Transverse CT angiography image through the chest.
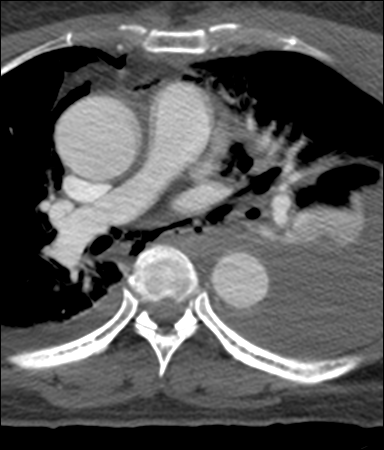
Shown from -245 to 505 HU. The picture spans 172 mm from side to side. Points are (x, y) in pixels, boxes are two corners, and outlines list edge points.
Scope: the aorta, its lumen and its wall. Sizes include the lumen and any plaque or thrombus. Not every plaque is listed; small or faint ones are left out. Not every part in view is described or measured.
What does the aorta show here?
Ascending aorta outline (95, 96) (107, 96) (119, 101) (134, 114) (138, 127) (138, 146) (132, 161) (125, 170) (110, 179) (75, 174) (63, 161) (57, 147) (56, 127) (62, 115) (77, 102): borderline in width, below aneurysm size; no dissection or stenosis, diameter about 37 mm.
Descending thoracic aorta outline (228, 252) (253, 257) (266, 272) (266, 293) (248, 306) (235, 306) (227, 302) (213, 287) (212, 273) (218, 261): not aneurysmal, dissected or narrowed, 26 x 23 mm. Contrast-filled lumen: near 270 HU.